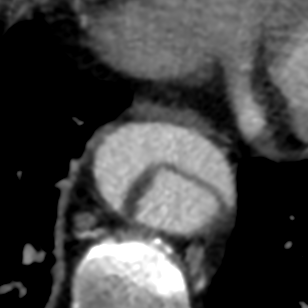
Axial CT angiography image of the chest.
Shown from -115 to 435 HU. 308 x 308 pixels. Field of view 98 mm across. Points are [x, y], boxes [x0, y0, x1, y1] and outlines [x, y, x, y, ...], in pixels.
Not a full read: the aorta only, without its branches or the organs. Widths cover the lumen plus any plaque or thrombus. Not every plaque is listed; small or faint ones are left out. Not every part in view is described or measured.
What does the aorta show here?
Descending aorta: [96, 125, 232, 238]
- finding: dissection, with two lumens
- size: about 34 mm wide, cut at a slant
- true lumen: outline [162, 171, 170, 171, 202, 188, 215, 201, 213, 212, 187, 232, 155, 227, 138, 219, 141, 201], on the left posterior side, near 260 HU
- false lumen: outline [132, 125, 179, 127, 208, 142, 228, 168, 230, 194, 226, 195, 217, 185, 185, 166, 159, 160, 147, 164, 128, 183, 120, 195, 120, 206, 116, 207, 104, 195, 96, 174, 98, 150, 113, 133], along the anterior wall, near 270 HU
- non-calcified wall material: outline [159, 161, 175, 163, 195, 173, 217, 186, 230, 200, 225, 217, 210, 232, 186, 237, 189, 230, 200, 226, 214, 212, 216, 201, 208, 191, 170, 170, 158, 171, 152, 188, 139, 201, 141, 210, 136, 222, 121, 210, 121, 195, 129, 183, 147, 165], on the left posterior side